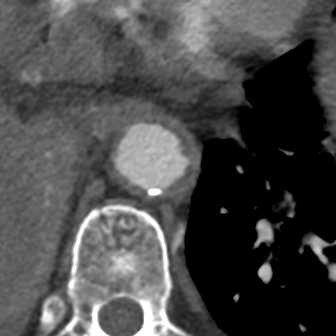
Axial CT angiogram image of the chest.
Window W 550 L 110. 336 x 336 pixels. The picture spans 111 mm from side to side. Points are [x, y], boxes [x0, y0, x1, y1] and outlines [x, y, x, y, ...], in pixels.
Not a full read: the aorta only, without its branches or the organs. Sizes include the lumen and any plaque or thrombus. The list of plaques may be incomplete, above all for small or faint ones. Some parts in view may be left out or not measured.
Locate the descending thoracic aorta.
[110, 116, 196, 198].
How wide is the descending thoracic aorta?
Diameter about 28 mm.
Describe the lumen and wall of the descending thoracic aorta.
Contrast-filled lumen: [150, 157]. Non-calcified wall material: outline [115, 170, 139, 185, 144, 195, 129, 192, 116, 179], on the right posterior side; outline [143, 116, 163, 116, 177, 122, 194, 143, 194, 172, 174, 194, 169, 194, 166, 188, 183, 174, 189, 161, 181, 153, 173, 133, 157, 123, 141, 123], along the left wall. Wall calcification: [154, 192], along the posterior wall.
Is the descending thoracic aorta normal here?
Not aneurysmal, dissected or narrowed.